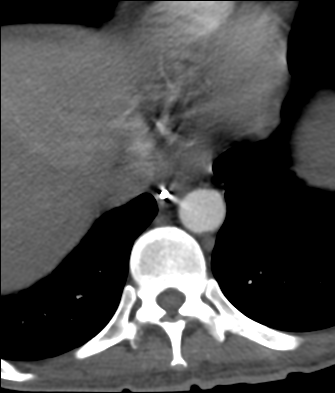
CT angiography of the aorta, axial slice.
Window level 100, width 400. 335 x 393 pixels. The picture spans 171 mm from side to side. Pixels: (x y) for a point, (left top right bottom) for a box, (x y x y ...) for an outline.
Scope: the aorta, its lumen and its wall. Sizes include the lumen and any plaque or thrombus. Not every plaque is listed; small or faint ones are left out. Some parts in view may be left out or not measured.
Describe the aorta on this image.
Aorta: (181 190 223 232)
- finding: single lumen, without aneurysm or stenosis
- size: 23 x 22 mm